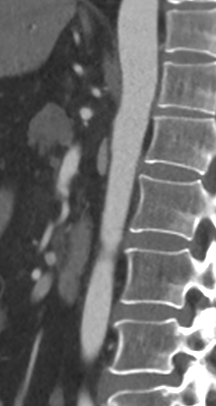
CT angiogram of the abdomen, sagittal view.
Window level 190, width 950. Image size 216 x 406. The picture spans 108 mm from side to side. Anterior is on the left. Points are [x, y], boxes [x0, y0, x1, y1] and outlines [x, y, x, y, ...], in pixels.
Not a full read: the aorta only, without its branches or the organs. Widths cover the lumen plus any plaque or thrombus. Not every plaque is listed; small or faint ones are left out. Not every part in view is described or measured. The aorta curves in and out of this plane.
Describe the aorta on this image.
[{"segment": "aorta from the descending thoracic part to the abdominal part", "location": "outline [123, 0, 157, 0, 157, 82, 121, 238, 111, 257, 111, 298, 105, 334, 97, 352, 86, 356, 81, 335, 84, 306, 96, 261, 103, 251, 102, 218, 112, 160, 112, 133, 123, 98, 118, 34]", "finding": "no aneurysm, dissection or stenosis", "size": "greatest width here about 20 mm"}]